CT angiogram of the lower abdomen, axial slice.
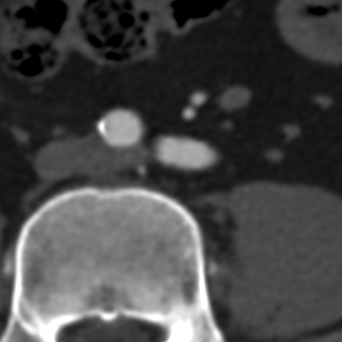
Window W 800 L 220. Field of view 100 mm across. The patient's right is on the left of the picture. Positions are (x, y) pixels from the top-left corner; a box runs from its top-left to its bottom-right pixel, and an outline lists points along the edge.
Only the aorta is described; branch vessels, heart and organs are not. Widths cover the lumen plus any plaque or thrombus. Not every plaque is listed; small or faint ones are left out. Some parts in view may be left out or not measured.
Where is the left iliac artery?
(173, 155).
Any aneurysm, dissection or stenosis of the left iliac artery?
No dissection or stenosis seen.